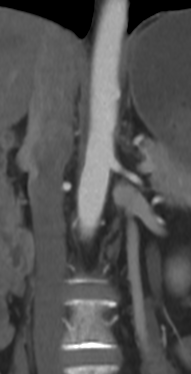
Coronal CT angiogram reformat of the abdominal aorta.
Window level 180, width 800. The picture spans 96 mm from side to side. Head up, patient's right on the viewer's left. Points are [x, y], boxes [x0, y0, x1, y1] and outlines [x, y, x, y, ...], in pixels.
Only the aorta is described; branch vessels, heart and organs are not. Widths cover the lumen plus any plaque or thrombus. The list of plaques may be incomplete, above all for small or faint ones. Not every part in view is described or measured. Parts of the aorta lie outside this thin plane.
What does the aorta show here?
[{"segment": "aorta from the descending thoracic part to the abdominal part", "location": "outline [107, 0, 126, 0, 125, 26, 122, 30, 117, 75, 119, 87, 117, 116, 111, 131, 114, 141, 111, 146, 113, 148, 101, 208, 95, 224, 92, 227, 82, 227, 79, 214, 79, 187, 86, 163, 87, 140, 90, 131, 92, 58, 100, 18]", "finding": "single lumen, without aneurysm or stenosis", "size": "cut off-center by this plane"}]